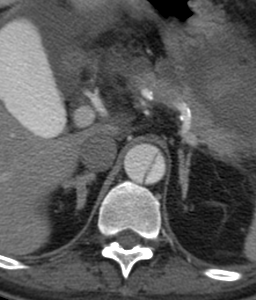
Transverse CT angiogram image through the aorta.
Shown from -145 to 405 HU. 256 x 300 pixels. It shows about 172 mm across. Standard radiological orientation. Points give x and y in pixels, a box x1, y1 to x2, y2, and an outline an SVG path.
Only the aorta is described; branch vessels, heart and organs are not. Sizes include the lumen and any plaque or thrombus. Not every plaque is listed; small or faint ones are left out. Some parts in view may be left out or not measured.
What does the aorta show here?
Aorta outline M141 144H148L155 147L163 158V174L159 179L151 183H134L125 169V156L133 147Z: dissection, with two lumens, measuring 28 by 27 mm. True lumen: outline M159 153L163 158V174L156 181L145 183L146 177L151 171V166Z, along the left posterior wall. False lumen: (x=138, y=160), along the right anterior wall, near 220 HU.